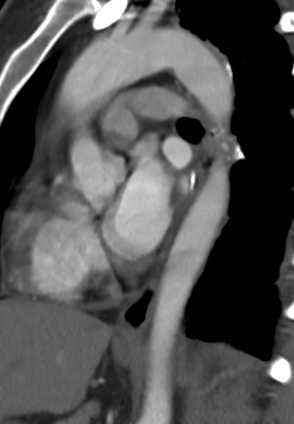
CT angiogram, oblique sagittal view along the aortic arch.
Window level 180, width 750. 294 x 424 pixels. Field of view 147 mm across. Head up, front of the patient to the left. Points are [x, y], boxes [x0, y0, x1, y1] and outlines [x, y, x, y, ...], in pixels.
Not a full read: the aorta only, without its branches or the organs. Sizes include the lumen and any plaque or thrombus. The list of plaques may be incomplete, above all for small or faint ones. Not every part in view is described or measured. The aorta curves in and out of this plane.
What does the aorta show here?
Proximal ascending aorta [73, 140, 123, 179]: unremarkable, cut off-center by this plane.
Aorta from the ascending part to the descending thoracic part outline [141, 25, 149, 32, 180, 32, 208, 50, 231, 97, 226, 100, 227, 116, 210, 116, 210, 108, 173, 66, 124, 79, 80, 108, 66, 104, 63, 100, 70, 98, 64, 87, 83, 52, 110, 37, 116, 27, 129, 27, 130, 32]: normal, greatest width here about 23 mm.
Aorta from the descending thoracic part to the diaphragm outline [217, 172, 224, 178, 219, 181, 224, 190, 218, 217, 160, 355, 166, 422, 141, 423, 155, 375, 160, 299, 170, 270, 176, 268, 174, 246, 201, 195, 216, 183]: normal, cut off-center by this plane.